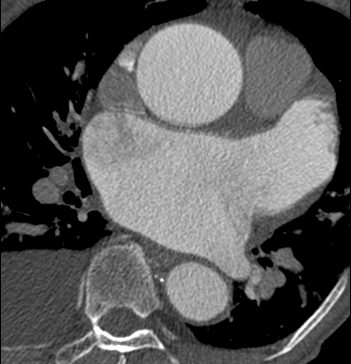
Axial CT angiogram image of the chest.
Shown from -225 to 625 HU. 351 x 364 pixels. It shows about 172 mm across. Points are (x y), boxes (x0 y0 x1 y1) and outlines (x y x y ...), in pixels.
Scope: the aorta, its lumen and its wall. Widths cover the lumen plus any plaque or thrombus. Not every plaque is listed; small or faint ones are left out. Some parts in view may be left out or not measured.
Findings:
Proximal ascending aorta outline (182 23 205 25 219 32 235 48 241 65 241 86 235 102 222 115 207 123 194 126 180 126 162 119 144 102 137 87 138 59 148 40 162 29): aneurysmal, measuring 52 by 51 mm.
Descending aorta outline (184 262 197 262 207 266 221 277 228 290 225 308 207 320 193 320 185 317 168 298 167 277 176 266): single lumen, without aneurysm or stenosis, diameter about 30 mm.
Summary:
Aneurysm of the proximal ascending aorta.